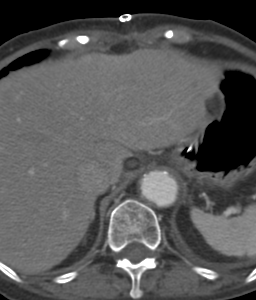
Transverse CT angiogram image through the aorta.
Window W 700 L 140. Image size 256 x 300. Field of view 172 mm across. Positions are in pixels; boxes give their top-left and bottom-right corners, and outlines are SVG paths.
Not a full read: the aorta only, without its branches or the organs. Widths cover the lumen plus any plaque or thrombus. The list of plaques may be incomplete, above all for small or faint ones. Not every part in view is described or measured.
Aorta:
Aorta x1=139 y1=168 x2=179 y2=207: not aneurysmal, dissected or narrowed, about 27 mm across. Patent lumen: (x=159, y=188), about 270 HU. Non-calcified plaque or thrombus: (x=145, y=200), on the right posterior side; (x=171, y=174), on the left anterior side.
Conclusion:
No aneurysm, dissection or stenosis here. Non-calcified plaque or thrombus.